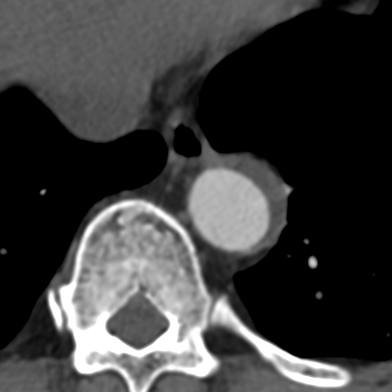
Transverse CT angiogram image through the chest.
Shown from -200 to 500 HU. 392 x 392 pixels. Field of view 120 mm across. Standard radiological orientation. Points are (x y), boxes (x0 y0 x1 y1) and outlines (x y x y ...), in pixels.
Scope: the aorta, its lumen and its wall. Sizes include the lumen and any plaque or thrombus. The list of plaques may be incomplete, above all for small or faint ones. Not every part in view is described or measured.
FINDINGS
Descending aorta (190 155 285 253): not aneurysmal, dissected or narrowed, about 30 mm across. Contrast-filled lumen: outline (215 168 245 177 265 199 268 225 248 248 215 244 194 221 190 211 192 189 205 171), about 290 HU. Non-calcified wall material: outline (232 155 245 155 267 164 281 185 285 219 278 233 263 246 256 243 269 225 264 195 237 172 207 167), on the left anterior side.
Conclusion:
No aneurysm, dissection or stenosis here. Non-calcified plaque or thrombus.